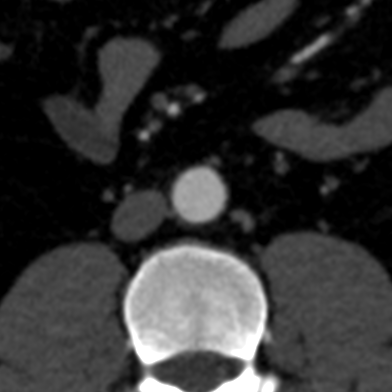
Axial CT angiography image of the abdomen.
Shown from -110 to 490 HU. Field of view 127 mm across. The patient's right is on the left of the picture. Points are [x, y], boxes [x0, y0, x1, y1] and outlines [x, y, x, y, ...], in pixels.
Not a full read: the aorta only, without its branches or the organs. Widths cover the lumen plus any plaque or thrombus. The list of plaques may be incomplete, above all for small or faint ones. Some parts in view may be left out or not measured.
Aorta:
Abdominal aorta [174, 169, 222, 220]: unremarkable, about 16 mm across.
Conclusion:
Normal aorta here.